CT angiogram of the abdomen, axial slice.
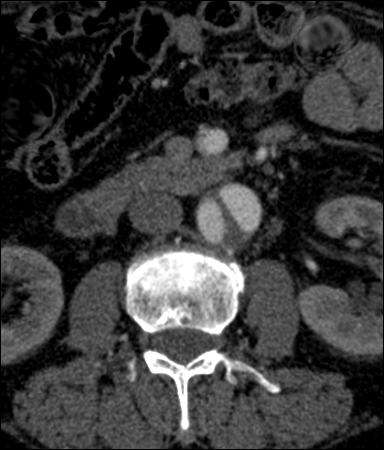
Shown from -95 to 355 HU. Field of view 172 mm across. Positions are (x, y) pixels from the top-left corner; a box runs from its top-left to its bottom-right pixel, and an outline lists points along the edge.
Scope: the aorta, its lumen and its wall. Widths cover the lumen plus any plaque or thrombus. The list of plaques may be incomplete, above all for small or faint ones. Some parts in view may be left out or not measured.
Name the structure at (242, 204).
True lumen of the abdominal aorta.
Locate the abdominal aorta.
Outline (228, 185) (243, 186) (257, 198) (260, 206) (258, 223) (239, 242) (216, 243) (208, 240) (198, 228) (197, 208) (211, 191).
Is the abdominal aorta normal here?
Dissection.
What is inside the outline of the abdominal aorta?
True lumen: outline (228, 185) (243, 186) (257, 198) (260, 213) (258, 223) (251, 231) (240, 228) (222, 200) (221, 189), on the left anterior side, about 190 HU. False lumen: (210, 221), along the right wall, near 180 HU. Non-calcified plaque or thrombus: outline (215, 190) (218, 190) (218, 195) (239, 228) (247, 233) (239, 242) (222, 243) (226, 229) (221, 208) (211, 198) (206, 198) (207, 194), along the posterior wall, about 40 HU.
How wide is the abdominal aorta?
Measuring 30 by 26 mm.